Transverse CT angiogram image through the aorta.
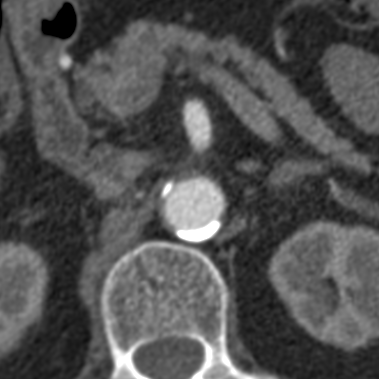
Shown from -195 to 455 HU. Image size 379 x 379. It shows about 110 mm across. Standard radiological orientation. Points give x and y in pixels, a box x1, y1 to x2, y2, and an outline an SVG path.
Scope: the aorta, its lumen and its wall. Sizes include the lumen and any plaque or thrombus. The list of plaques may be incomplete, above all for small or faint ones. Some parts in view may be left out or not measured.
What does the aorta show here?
Aorta x1=161 y1=180 x2=222 y2=241: single lumen, without aneurysm or stenosis, measuring 20 by 17 mm. Lumen: (x=195, y=201), about 300 HU. Wall calcification: (x=167, y=188), on the right anterior side; (x=201, y=234), along the posterior wall.